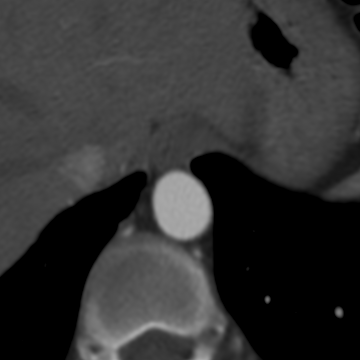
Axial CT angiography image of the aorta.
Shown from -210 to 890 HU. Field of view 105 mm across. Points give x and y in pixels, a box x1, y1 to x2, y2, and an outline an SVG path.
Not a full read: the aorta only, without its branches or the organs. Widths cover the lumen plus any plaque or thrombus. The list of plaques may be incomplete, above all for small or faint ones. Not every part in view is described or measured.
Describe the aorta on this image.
Aorta outline M170 171L191 176L210 202V220L191 239L170 237L158 225L153 211L155 186Z: unremarkable, 21 x 16 mm. Patent lumen: near 500 HU.